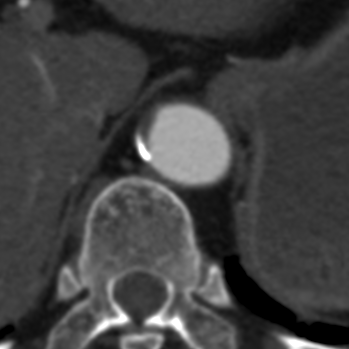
CT angiogram of the chest, axial slice.
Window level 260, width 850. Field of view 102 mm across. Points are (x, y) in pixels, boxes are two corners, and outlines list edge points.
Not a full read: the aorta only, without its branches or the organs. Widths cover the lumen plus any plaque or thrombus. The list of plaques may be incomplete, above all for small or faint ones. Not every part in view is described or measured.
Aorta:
Descending aorta (137, 101)-(228, 183): no aneurysm, dissection or stenosis, short axis about 22 mm (oblique cut). Contrast-filled lumen: about 390 HU. Non-calcified plaque or thrombus: outline (155, 105) (158, 110) (146, 136) (139, 120), on the right anterior side. Wall calcification: (144, 154), on the right side.
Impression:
No aneurysm, dissection or stenosis here. Atherosclerosis, with calcified plaque and non-calcified plaque or thrombus.